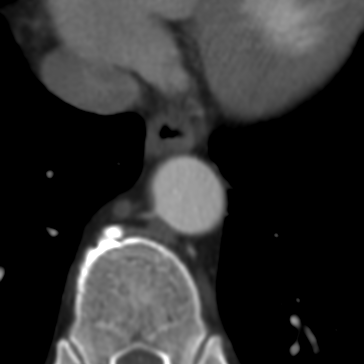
Axial CT angiography image of the chest.
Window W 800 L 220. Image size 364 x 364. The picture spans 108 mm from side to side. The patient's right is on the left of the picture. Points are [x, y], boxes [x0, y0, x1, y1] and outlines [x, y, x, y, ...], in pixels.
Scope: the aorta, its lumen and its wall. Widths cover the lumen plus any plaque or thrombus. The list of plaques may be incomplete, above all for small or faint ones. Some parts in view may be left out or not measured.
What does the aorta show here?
[{"segment": "descending thoracic aorta", "location": "[154, 158, 221, 232]", "finding": "single lumen, without aneurysm or stenosis", "size": "23 x 20 mm"}]